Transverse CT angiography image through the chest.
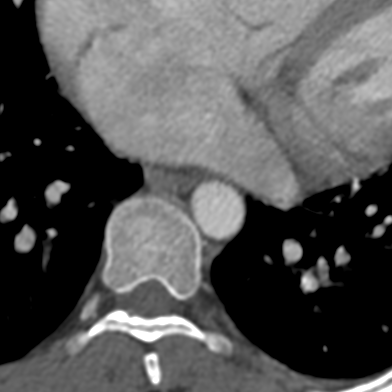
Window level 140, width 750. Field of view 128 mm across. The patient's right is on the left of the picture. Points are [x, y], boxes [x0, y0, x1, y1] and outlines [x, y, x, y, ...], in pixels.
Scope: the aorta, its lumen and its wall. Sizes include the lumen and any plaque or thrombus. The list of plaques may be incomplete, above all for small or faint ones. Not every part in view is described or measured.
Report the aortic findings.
Descending aorta [195, 185, 241, 235]: unremarkable, 18 x 15 mm. Patent lumen: about 300 HU.